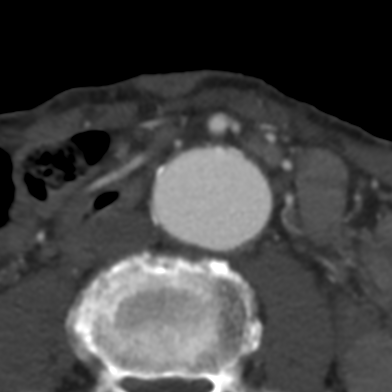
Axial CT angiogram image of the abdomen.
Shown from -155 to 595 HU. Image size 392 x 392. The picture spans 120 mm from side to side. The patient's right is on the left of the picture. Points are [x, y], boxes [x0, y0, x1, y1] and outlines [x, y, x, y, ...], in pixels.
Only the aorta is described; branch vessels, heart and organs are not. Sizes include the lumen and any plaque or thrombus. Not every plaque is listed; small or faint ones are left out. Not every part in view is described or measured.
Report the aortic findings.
Abdominal aorta: outline [205, 146, 236, 148, 260, 170, 271, 192, 271, 210, 265, 225, 253, 239, 234, 250, 210, 250, 185, 243, 152, 223, 150, 203, 157, 170, 179, 152]
- finding: aneurysm
- size: 38 x 32 mm